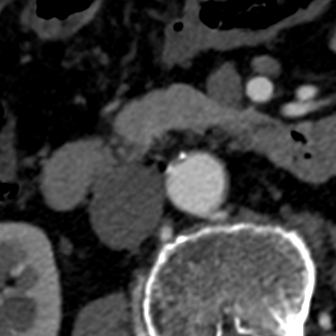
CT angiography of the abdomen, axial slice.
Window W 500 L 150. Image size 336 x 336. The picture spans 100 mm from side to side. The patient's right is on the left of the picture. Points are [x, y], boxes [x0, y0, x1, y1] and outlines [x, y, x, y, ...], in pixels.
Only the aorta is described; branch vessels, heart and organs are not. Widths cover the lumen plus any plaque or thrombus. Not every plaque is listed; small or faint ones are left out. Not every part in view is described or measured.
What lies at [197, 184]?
Contrast-filled lumen of the abdominal aorta.
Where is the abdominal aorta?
Outline [181, 154, 209, 154, 223, 168, 223, 197, 206, 214, 191, 214, 177, 207, 168, 195, 168, 167].
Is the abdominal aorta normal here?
Not aneurysmal, dissected or narrowed.
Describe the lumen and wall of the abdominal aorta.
Contrast-filled lumen: near 250 HU. Calcified plaque: [182, 156], along the right anterior wall.
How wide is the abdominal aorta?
Diameter about 18 mm.